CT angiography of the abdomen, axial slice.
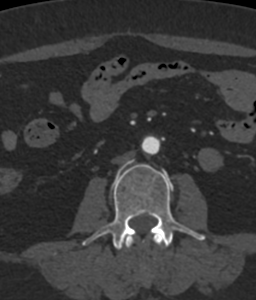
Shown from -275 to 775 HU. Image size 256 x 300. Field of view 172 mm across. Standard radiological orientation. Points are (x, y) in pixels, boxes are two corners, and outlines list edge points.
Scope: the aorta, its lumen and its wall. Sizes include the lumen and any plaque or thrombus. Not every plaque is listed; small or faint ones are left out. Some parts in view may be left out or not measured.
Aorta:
Abdominal aorta outline (148, 137) (152, 137) (158, 141) (158, 148) (155, 152) (148, 152) (143, 148) (143, 142): no aneurysm, dissection or stenosis, measuring 11 by 11 mm.
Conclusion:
No aneurysm, dissection or stenosis here.